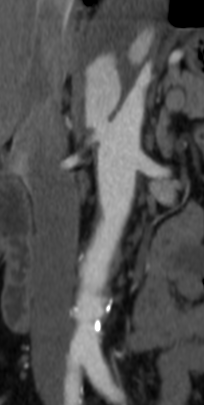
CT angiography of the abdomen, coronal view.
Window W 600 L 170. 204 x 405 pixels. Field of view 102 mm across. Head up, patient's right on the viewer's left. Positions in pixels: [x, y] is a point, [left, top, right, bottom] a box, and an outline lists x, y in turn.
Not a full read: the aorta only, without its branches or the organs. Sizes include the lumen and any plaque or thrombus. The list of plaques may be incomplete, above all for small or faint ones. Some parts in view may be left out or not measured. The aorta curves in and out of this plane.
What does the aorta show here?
Aorta from the descending thoracic part to the abdominal part [83, 0, 167, 149]: dissected, though this cut is not the best view of it, cut off-center by this plane. True lumen: outline [146, 64, 149, 65, 149, 81, 142, 92, 138, 145, 101, 149, 100, 142, 94, 138, 94, 133, 103, 131, 117, 115], near 260 HU. False lumen: outline [103, 56, 108, 56, 112, 60, 119, 83, 119, 95, 114, 109, 107, 116, 105, 128, 95, 131, 86, 123, 87, 69]; outline [138, 40, 145, 43, 144, 51, 140, 55, 136, 43]. Non-calcified plaque or thrombus: outline [87, 127, 92, 127, 94, 130, 92, 140, 97, 140, 98, 146, 90, 145, 88, 139, 90, 135, 84, 133]; outline [111, 0, 167, 1, 160, 18, 165, 25, 154, 48, 145, 48, 149, 34, 131, 48, 137, 49, 134, 61, 144, 53, 148, 61, 109, 121, 120, 95, 113, 60, 103, 55, 87, 65, 83, 56, 91, 22, 100, 18, 99, 7].
Abdominal aorta outline [115, 147, 138, 147, 145, 158, 134, 173, 128, 211, 103, 284, 109, 288, 110, 302, 99, 318, 97, 338, 106, 369, 69, 371, 71, 341, 78, 326, 72, 300, 75, 288, 82, 286, 78, 276, 85, 261, 79, 256, 91, 248, 104, 216, 99, 150]: no aneurysm, dissection or stenosis, greatest width here about 18 mm. Non-calcified plaque or thrombus: [105, 293], about 80 HU. Wall calcification: [97, 326]; [108, 307].